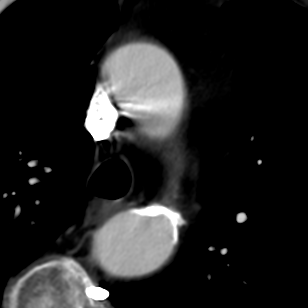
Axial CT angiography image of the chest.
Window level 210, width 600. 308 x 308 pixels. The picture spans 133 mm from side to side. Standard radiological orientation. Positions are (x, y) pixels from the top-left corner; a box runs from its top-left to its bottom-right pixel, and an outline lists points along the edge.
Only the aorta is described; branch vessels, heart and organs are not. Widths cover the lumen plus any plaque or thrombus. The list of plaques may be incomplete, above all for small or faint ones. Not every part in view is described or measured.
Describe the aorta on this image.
Ascending aorta: (102, 43)-(183, 138)
- finding: not aneurysmal, dissected or narrowed
- size: about 31 mm wide, cut at a slant
- patent lumen: near 320 HU
Descending thoracic aorta: (93, 204)-(179, 276)
- finding: no aneurysm, dissection or stenosis
- size: about 29 mm wide, cut at a slant
- wall calcification: (153, 211), along the left anterior wall